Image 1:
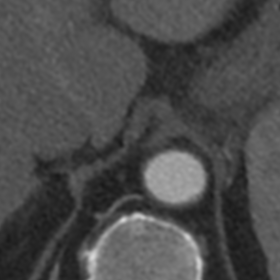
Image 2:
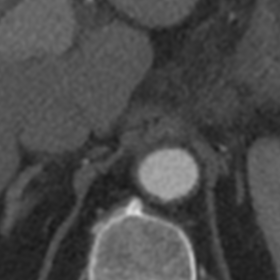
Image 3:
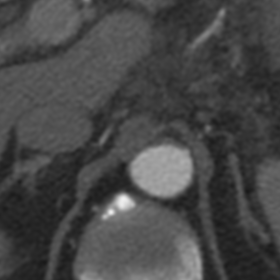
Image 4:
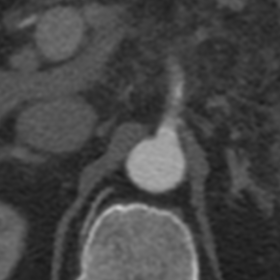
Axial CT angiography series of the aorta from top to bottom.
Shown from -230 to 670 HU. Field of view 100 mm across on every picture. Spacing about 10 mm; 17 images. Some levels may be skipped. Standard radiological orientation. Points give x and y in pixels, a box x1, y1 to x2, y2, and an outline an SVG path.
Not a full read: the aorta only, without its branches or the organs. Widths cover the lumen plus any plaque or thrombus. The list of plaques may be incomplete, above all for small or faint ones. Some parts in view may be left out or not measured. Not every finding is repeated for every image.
Image 3. Aorta x1=132 y1=146 x2=191 y2=195: no aneurysm, dissection or stenosis, 22 x 18 mm.
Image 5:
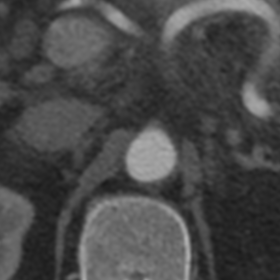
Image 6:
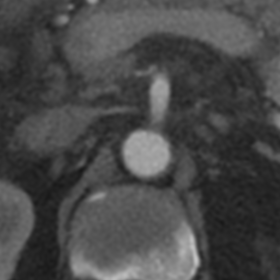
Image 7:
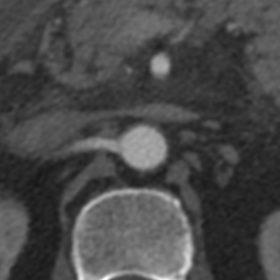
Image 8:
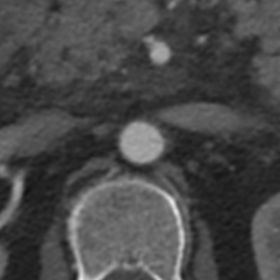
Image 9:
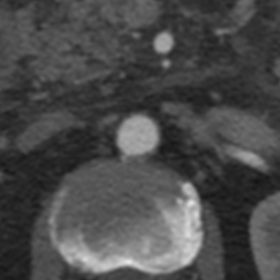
Image 6. Abdominal aorta x1=124 y1=131 x2=168 y2=175: no aneurysm, dissection or stenosis, about 16 mm across.
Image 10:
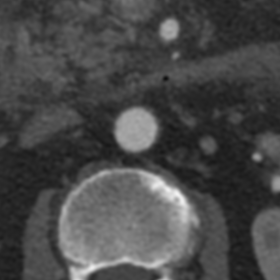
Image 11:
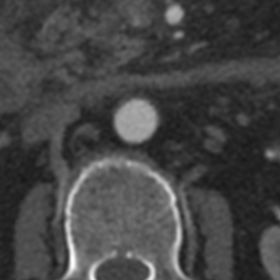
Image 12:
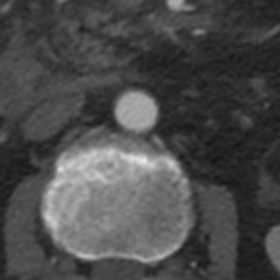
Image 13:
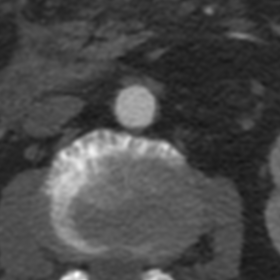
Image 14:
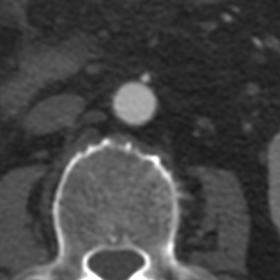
Image 14. Abdominal aorta x1=115 y1=84 x2=155 y2=122: single lumen, without aneurysm or stenosis, measuring 15 by 14 mm.
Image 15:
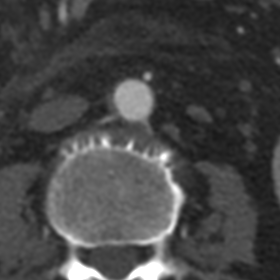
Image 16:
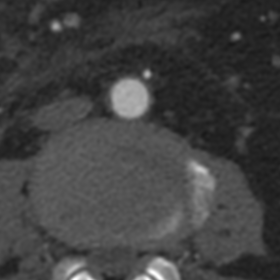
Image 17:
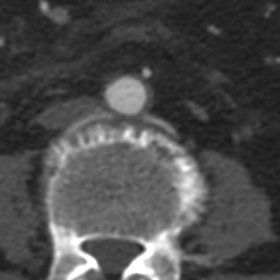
Image 16. Abdominal aorta x1=111 y1=80 x2=147 y2=116: no aneurysm, dissection or stenosis, about 14 mm across.
Summary:
No aneurysm, dissection or stenosis on these images.